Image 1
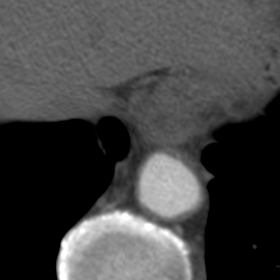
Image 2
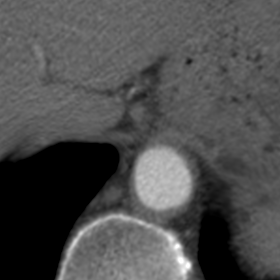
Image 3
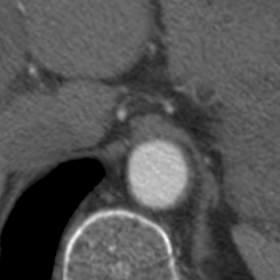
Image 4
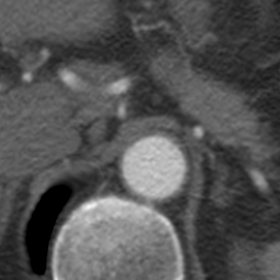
CT angiogram of the aorta, axial stack going downward.
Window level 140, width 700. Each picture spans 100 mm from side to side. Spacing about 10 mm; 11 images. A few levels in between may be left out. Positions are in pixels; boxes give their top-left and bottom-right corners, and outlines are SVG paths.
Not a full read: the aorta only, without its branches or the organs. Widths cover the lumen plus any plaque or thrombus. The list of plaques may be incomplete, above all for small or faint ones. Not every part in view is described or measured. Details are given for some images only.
Image 1. Aorta outline M164 147H178L189 152L205 175L207 199L203 207L184 222H170L150 215L136 194V171L142 160Z: no aneurysm, dissection or stenosis, diameter about 27 mm. Contrast-filled lumen: (x=167, y=187). Non-calcified wall material: (x=187, y=160), on the left anterior side.
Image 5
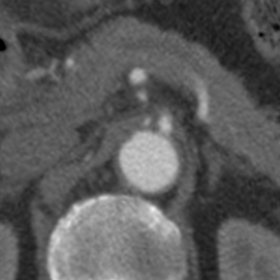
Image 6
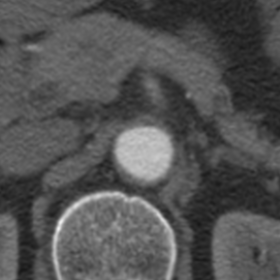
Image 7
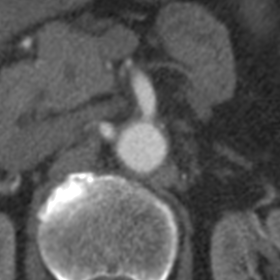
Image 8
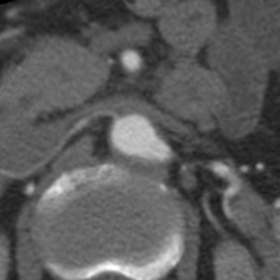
Image 6. Aorta outline M140 115L161 118L175 138L171 171L154 187H139L127 181L116 161L117 140L123 128Z: single lumen, without aneurysm or stenosis, about 24 mm across. Contrast-filled lumen: (x=145, y=152). Non-calcified wall material: (x=141, y=182), on the posterior side; (x=145, y=121), on the anterior side.
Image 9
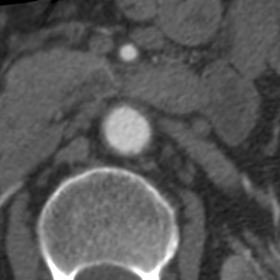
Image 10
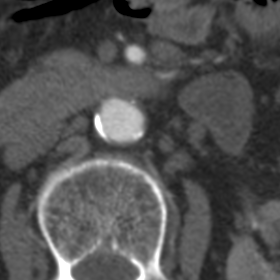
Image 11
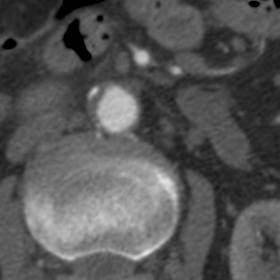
Image 11. Abdominal aorta outline M103 79L124 83L141 98L139 117L119 131H103L95 127L87 115V93Z: single lumen, without aneurysm or stenosis, diameter about 20 mm. Contrast-filled lumen: (x=114, y=108). Non-calcified wall material: (x=97, y=100), on the right side; (x=107, y=83), on the anterior side.
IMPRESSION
No aneurysm, dissection or stenosis on these images. Atherosclerosis, with calcified and non-calcified wall material.